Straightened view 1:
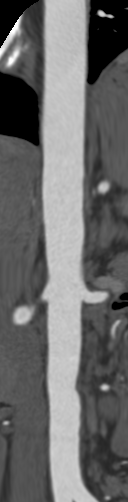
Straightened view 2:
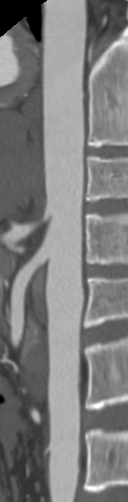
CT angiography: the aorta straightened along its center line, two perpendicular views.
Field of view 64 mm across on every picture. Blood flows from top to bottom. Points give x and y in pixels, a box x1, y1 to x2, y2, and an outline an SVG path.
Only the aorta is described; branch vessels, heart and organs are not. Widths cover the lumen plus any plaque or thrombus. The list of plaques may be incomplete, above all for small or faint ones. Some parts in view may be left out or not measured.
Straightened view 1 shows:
Aorta from the descending thoracic part to the abdominal part outline M44 0H85L86 11L84 228L80 264L85 291L80 305L81 341L77 368L82 396L77 455L81 482L88 492L84 501H55L51 481L48 303L43 295L48 283L42 209Z: not aneurysmal, dissected or narrowed, greatest width here about 20 mm. Non-calcified plaque or thrombus: (x=78, y=385).
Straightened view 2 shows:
Aorta from the descending thoracic part to the abdominal part outline M47 0H85L86 14L82 65L81 201L84 298L78 338V371L83 382L79 389L82 398L78 400V473L73 501L53 500L48 474L50 357L45 289L49 221L46 219L42 68L44 2Z: not aneurysmal, dissected or narrowed, greatest width here about 20 mm.
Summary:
No aneurysm, dissection or stenosis here. Atherosclerosis, with non-calcified plaque or thrombus.